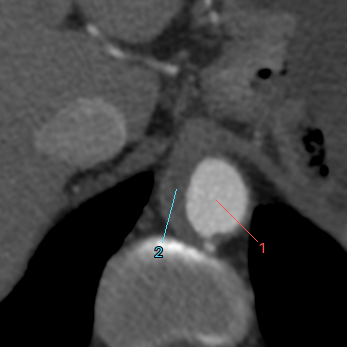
Transverse CT angiography image through the aorta.
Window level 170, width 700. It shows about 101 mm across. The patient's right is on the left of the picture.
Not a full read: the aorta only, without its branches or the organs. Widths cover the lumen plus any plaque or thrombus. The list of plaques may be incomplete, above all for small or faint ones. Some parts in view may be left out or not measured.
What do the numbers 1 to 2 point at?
1. Patent lumen of the aorta.
2. Non-calcified wall material in the aorta.
No aneurysm, dissection or stenosis here. Non-calcified plaque or thrombus.